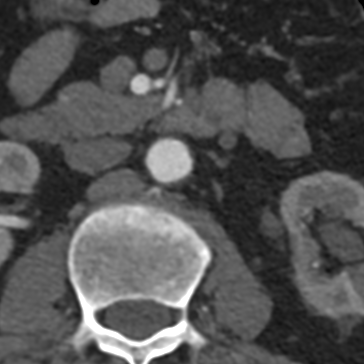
Axial CT angiography image of the abdomen.
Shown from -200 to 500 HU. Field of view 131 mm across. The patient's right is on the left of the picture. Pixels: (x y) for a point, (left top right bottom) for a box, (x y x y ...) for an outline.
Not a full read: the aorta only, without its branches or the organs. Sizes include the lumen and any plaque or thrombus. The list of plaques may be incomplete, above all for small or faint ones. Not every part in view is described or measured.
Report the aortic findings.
Abdominal aorta outline (163 139 180 141 190 156 190 169 173 181 160 181 148 168 150 148): no aneurysm, dissection or stenosis, diameter about 16 mm. Patent lumen: about 320 HU.